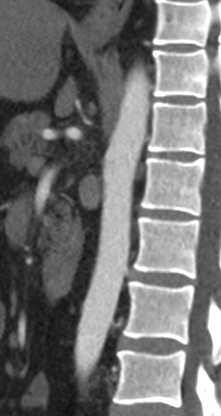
CT angiography of the abdomen, sagittal view.
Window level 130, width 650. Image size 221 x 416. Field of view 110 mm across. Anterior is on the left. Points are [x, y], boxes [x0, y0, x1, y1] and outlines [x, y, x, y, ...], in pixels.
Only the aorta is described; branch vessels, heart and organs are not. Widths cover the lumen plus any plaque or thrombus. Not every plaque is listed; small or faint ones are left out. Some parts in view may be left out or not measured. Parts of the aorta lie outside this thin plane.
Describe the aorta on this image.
Aorta from the diaphragm to the abdominal part outline [134, 73, 142, 73, 146, 82, 146, 113, 145, 132, 129, 187, 126, 270, 97, 357, 90, 368, 81, 370, 76, 345, 100, 255, 106, 200, 106, 154, 120, 118, 127, 84]: normal, greatest width here about 16 mm.